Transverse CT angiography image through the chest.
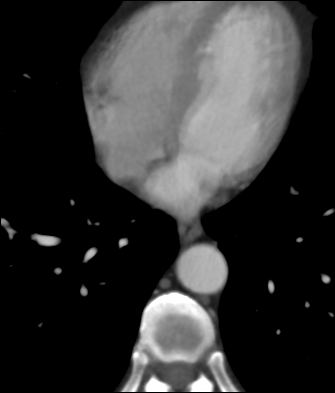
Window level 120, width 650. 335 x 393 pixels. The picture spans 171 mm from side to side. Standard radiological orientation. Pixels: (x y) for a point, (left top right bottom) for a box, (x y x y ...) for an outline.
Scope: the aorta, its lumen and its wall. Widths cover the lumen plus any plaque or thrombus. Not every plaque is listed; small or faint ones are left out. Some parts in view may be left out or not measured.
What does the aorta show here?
Descending aorta (178 245 226 292): no aneurysm, dissection or stenosis, diameter about 25 mm.